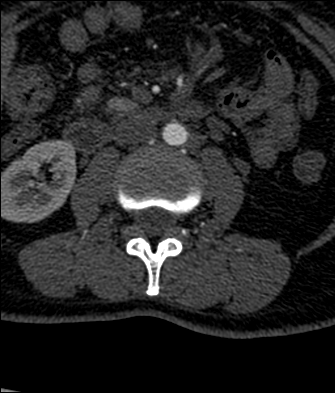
Axial CT angiography image of the abdomen.
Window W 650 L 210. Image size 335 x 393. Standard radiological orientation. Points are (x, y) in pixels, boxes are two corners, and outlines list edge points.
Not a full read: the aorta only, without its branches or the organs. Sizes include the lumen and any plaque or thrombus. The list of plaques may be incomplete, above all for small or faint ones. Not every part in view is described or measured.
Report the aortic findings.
Abdominal aorta outline (169, 123) (177, 123) (184, 127) (188, 134) (182, 143) (169, 144) (162, 137) (164, 127): not aneurysmal, dissected or narrowed.